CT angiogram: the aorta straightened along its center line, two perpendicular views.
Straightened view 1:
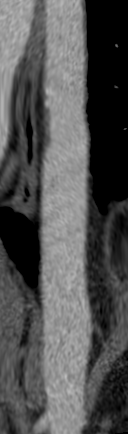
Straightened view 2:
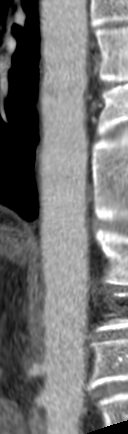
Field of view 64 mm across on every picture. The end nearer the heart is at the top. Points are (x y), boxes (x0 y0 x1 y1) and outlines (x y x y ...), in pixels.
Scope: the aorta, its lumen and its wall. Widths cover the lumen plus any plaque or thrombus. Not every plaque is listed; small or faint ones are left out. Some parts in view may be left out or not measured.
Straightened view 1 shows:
Aorta from the descending thoracic part to the abdominal part (38 0 89 433): not aneurysmal, dissected or narrowed, greatest width here about 22 mm. Non-calcified plaque or thrombus: (44 73); outline (48 115 50 116 51 142 44 153 43 139 46 136 43 118).
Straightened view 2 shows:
Aorta from the descending thoracic part to the abdominal part (36 0 90 433): not aneurysmal, dissected or narrowed, greatest width here about 23 mm. Non-calcified plaque or thrombus: (44 289); (79 424).
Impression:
No aneurysm, dissection or stenosis here. Atherosclerosis, with non-calcified plaque or thrombus.